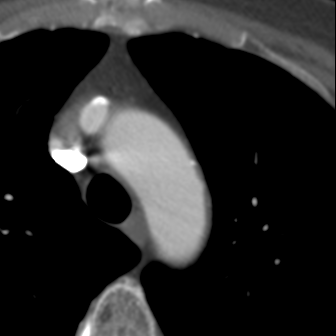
CT angiogram of the upper chest, axial slice.
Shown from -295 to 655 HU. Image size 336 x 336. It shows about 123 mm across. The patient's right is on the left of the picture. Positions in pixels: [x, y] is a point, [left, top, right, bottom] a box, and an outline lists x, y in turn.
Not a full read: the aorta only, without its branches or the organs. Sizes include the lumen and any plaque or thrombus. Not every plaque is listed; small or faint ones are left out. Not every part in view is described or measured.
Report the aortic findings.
Aortic arch: outline [105, 108, 112, 108, 115, 112, 137, 110, 154, 116, 180, 140, 194, 161, 194, 170, 202, 182, 204, 229, 198, 246, 189, 257, 170, 259, 164, 255, 150, 231, 141, 198, 104, 160, 99, 121]
- finding: not aneurysmal, dissected or narrowed
- size: seen along its length, about 24 mm in width
- contrast-filled lumen: near 370 HU